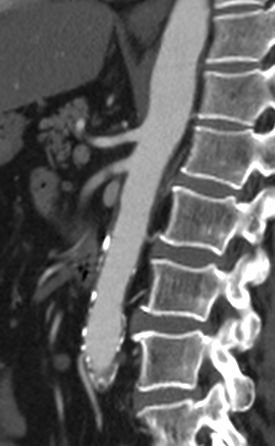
CT angiogram of the abdomen, sagittal view.
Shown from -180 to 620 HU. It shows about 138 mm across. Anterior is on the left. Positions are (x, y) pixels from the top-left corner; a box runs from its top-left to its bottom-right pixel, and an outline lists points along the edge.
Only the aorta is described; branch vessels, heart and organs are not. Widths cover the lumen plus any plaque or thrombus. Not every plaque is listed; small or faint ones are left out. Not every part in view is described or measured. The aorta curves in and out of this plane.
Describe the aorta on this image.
Aorta from the descending thoracic part to the abdominal part outline (179, 0) (204, 0) (207, 9) (190, 107) (160, 170) (136, 270) (121, 295) (123, 340) (114, 377) (96, 386) (87, 375) (82, 327) (90, 320) (102, 244) (113, 207) (122, 205) (138, 130) (151, 109) (157, 59): no aneurysm, dissection or stenosis, up to about 20 mm wide on this picture. Non-calcified plaque or thrombus: (117, 210). Calcified plaque: (84, 332); (94, 295); (106, 241); (121, 340).